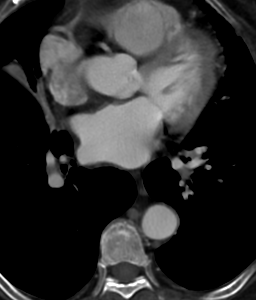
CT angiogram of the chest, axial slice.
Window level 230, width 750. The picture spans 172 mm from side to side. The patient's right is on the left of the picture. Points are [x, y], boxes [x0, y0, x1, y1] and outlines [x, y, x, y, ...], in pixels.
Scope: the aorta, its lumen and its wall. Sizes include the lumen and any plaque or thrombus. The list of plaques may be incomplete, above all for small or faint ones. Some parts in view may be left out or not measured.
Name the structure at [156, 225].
Lumen of the descending thoracic aorta.
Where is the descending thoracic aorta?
Outline [154, 207, 165, 208, 175, 219, 173, 230, 166, 236, 153, 237, 145, 232, 144, 219, 149, 210].
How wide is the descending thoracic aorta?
Diameter about 21 mm.
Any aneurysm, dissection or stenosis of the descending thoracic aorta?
Not aneurysmal, dissected or narrowed.
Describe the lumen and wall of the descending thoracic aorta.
Lumen: about 300 HU.